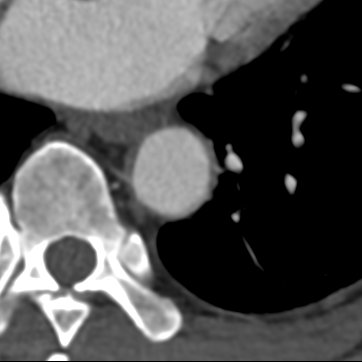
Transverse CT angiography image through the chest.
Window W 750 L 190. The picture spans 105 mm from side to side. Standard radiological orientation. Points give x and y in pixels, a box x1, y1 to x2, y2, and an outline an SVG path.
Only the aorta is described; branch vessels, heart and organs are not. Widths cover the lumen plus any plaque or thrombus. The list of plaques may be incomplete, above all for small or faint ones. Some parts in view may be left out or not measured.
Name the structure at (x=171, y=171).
Patent lumen of the descending aorta.
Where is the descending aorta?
x1=125 y1=130 x2=207 y2=214.
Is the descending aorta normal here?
Single lumen, without aneurysm or stenosis.
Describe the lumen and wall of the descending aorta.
Patent lumen: about 310 HU. Non-calcified plaque or thrombus: (x=129, y=163), on the right side, near 70 HU.
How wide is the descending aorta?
Measuring 25 by 24 mm.